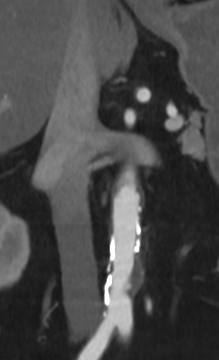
CT angiography of the abdomen, coronal view.
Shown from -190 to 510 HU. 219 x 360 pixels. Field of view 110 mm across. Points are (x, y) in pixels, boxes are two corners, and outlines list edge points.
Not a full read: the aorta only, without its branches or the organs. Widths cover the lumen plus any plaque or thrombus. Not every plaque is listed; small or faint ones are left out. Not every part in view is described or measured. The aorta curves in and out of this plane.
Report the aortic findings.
Abdominal aorta outline (122, 164) (136, 165) (136, 176) (144, 197) (138, 260) (142, 278) (132, 294) (132, 327) (114, 328) (109, 338) (102, 327) (96, 325) (104, 313) (103, 289) (110, 263) (113, 181): no aneurysm, dissection or stenosis, greatest width here about 17 mm. Lumen: (124, 234), near 330 HU. Non-calcified wall material: (117, 180); (136, 277); (138, 185). Calcified plaque: (109, 281); (112, 249); (136, 249); (138, 230).